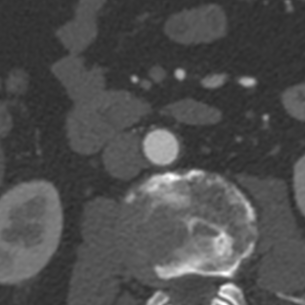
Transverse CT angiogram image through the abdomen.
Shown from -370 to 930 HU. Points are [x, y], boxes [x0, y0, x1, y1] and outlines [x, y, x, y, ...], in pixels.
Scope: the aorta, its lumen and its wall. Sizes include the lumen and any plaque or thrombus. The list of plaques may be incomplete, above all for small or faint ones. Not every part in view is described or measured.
FINDINGS
Abdominal aorta outline [154, 132, 171, 134, 176, 142, 176, 152, 168, 163, 157, 163, 147, 156, 144, 142]: no aneurysm, dissection or stenosis. Lumen: about 510 HU.
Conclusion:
No aneurysm, dissection or stenosis here.